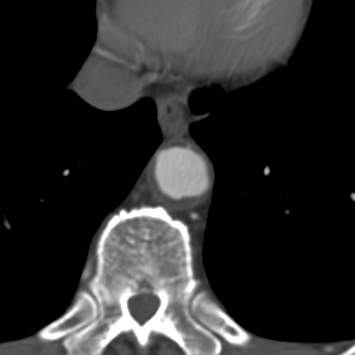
Transverse CT angiography image through the chest.
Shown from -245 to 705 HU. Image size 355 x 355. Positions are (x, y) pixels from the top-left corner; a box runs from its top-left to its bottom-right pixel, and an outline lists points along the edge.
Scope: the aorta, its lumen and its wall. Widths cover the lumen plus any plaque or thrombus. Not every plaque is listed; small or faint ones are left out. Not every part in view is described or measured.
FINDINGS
Descending aorta (156, 148)-(206, 197): single lumen, without aneurysm or stenosis. Lumen: about 400 HU.
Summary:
No aneurysm, dissection or stenosis here.